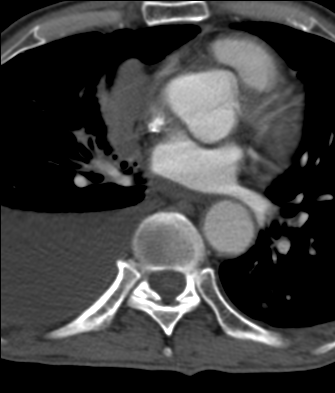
CT angiography of the chest, axial slice.
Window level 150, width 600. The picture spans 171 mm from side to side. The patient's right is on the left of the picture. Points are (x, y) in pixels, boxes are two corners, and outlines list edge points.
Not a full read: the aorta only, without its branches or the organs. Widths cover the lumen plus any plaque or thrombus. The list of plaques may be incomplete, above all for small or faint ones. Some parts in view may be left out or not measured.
FINDINGS
Proximal ascending aorta outline (216, 72) (227, 73) (230, 77) (233, 122) (222, 137) (205, 140) (198, 137) (172, 108) (168, 100) (168, 86) (178, 77): no aneurysm, dissection or stenosis, about 32 mm wide, cut at a slant.
Descending aorta outline (223, 200) (230, 200) (244, 207) (253, 225) (251, 241) (237, 253) (218, 251) (204, 234) (207, 212) (214, 204): no aneurysm, dissection or stenosis, measuring 28 by 25 mm.
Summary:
No aneurysm, dissection or stenosis here.